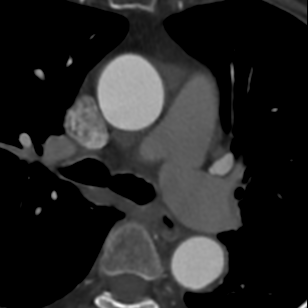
Transverse CT angiogram image through the chest.
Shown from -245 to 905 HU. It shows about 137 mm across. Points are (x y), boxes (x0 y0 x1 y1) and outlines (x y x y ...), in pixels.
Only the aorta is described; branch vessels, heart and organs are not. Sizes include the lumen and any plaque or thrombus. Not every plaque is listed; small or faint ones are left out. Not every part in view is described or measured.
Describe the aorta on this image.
Ascending aorta (97 54 164 130): no aneurysm, dissection or stenosis, diameter about 32 mm.
Descending aorta (171 236 223 290): not aneurysmal, dissected or narrowed, diameter about 24 mm.